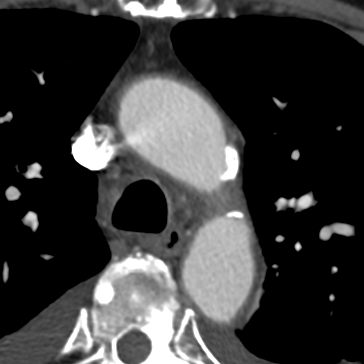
CT angiogram of the chest, axial slice.
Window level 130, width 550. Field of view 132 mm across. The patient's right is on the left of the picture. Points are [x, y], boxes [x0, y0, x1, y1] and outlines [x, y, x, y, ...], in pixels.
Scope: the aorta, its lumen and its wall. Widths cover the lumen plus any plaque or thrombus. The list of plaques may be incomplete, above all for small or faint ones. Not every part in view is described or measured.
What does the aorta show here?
Ascending aorta outline [151, 78, 169, 80, 188, 88, 212, 109, 219, 119, 223, 138, 238, 151, 238, 171, 232, 181, 222, 181, 213, 189, 199, 189, 152, 163, 126, 140, 120, 125, 122, 101, 135, 84]: not aneurysmal, dissected or narrowed, seen along its length, about 29 mm in width. Wall calcification: [233, 169].
Descending aorta outline [224, 210, 237, 210, 247, 229, 251, 284, 236, 310, 226, 320, 219, 320, 209, 316, 191, 296, 185, 286, 183, 269, 200, 230]: no aneurysm, dissection or stenosis, about 24 mm wide, cut at a slant. Wall calcification: [237, 214], on the anterior side.